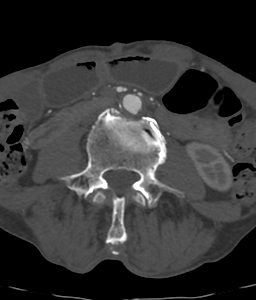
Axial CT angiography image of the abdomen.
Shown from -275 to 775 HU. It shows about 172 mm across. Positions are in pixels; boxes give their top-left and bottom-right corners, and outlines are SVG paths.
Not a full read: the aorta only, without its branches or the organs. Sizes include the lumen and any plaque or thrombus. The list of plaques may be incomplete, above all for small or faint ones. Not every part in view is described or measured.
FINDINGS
Abdominal aorta x1=122 y1=95 x2=143 y2=115: not aneurysmal, dissected or narrowed, about 12 mm wide, cut at a slant. Contrast-filled lumen: outline M127 95L136 96V99L141 103L135 113L129 111L123 105V100Z. Non-calcified plaque or thrombus: (x=140, y=111), along the left posterior wall.
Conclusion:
No aneurysm, dissection or stenosis here. Atherosclerosis, with non-calcified plaque or thrombus.